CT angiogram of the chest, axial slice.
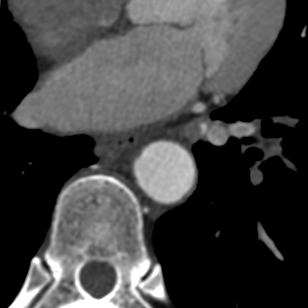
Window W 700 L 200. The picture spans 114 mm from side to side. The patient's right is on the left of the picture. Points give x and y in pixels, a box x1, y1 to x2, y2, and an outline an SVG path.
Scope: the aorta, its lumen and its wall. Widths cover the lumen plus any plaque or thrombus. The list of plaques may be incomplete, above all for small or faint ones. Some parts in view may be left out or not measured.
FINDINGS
Descending thoracic aorta x1=135 y1=142 x2=193 y2=202: not aneurysmal, dissected or narrowed, diameter about 22 mm. Lumen: about 350 HU.
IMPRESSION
No aneurysm, dissection or stenosis here.